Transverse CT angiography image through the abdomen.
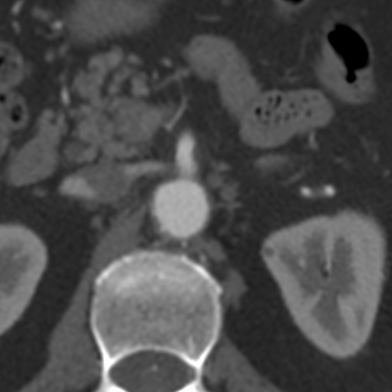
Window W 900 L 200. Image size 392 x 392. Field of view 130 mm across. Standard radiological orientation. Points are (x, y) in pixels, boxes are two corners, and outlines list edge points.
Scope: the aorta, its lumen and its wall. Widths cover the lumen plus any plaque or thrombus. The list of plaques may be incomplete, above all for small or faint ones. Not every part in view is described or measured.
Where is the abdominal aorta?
Outline (180, 182) (190, 182) (201, 191) (205, 216) (194, 231) (161, 239) (151, 227) (157, 193) (168, 184).
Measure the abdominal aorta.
Measuring 21 by 17 mm.
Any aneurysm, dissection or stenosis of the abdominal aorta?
No aneurysm, dissection or stenosis.
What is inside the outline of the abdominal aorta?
Patent lumen: near 350 HU.